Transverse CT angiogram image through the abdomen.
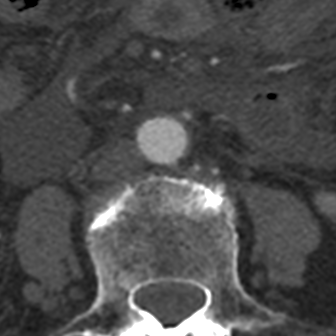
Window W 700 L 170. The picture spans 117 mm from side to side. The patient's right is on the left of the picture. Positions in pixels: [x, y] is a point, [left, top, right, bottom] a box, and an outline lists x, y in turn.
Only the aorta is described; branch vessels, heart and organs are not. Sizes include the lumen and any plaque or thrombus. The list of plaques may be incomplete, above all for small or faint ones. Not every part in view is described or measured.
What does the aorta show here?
Abdominal aorta [140, 118, 185, 162]: not aneurysmal, dissected or narrowed, diameter about 16 mm.